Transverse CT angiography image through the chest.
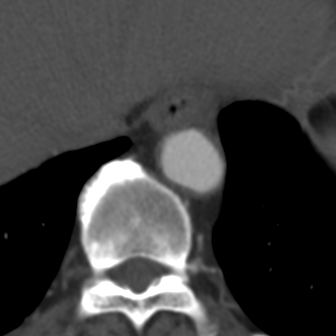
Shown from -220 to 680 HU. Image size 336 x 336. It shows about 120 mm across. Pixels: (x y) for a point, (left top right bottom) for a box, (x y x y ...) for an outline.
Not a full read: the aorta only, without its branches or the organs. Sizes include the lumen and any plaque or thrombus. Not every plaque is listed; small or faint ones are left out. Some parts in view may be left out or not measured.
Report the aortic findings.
Descending thoracic aorta: (163 132 220 189)
- finding: not aneurysmal, dissected or narrowed
- size: 23 x 18 mm